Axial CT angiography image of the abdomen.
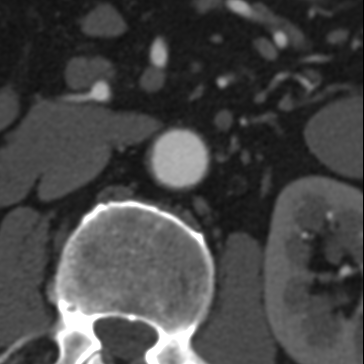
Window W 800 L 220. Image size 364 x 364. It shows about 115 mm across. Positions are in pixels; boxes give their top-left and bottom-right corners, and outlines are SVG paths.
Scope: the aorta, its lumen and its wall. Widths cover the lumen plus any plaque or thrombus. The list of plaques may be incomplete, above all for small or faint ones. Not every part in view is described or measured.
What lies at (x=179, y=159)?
Patent lumen of the abdominal aorta.
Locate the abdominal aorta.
x1=152 y1=132 x2=206 y2=186.
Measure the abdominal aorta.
About 18 mm across.
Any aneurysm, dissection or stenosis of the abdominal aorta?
Not aneurysmal, dissected or narrowed.
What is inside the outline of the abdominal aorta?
Patent lumen: about 360 HU.